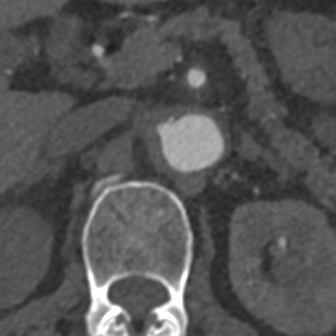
CT angiography of the abdomen, axial slice.
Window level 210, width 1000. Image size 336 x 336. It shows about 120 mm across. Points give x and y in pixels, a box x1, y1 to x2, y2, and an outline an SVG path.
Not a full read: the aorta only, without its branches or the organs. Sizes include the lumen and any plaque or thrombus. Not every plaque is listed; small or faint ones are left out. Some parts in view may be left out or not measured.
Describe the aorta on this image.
[{"segment": "abdominal aorta", "location": "x1=144 y1=108 x2=221 y2=176", "finding": "wider than usual", "size": "28 x 25 mm", "patent lumen": "outline M186 115H204L214 123L221 136V154L210 165L180 171L166 159L157 127L162 125L169 136L176 122Z, on the left side, about 370 HU", "non-calcified plaque or thrombus": "outline M172 108H200L202 111L200 114H186L178 120L171 116L156 127L161 151L172 168L170 172H162L149 157L144 131L153 114Z, on the right side"}]